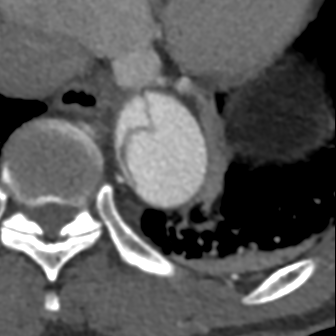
CT angiogram of the chest, axial slice.
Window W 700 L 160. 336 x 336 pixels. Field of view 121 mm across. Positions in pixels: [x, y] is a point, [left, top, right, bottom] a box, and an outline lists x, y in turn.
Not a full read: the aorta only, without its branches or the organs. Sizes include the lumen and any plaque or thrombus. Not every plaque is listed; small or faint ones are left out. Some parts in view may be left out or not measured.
FINDINGS
Descending thoracic aorta [116, 93, 205, 204]: dissection, with two lumens, short axis about 30 mm (oblique cut). True lumen: outline [137, 97, 142, 100, 141, 105, 132, 125, 126, 129, 123, 141, 118, 144, 116, 129, 120, 116], on the right anterior side, about 320 HU. False lumen: [168, 164], about 310 HU.
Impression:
Dissection of the descending thoracic aorta.